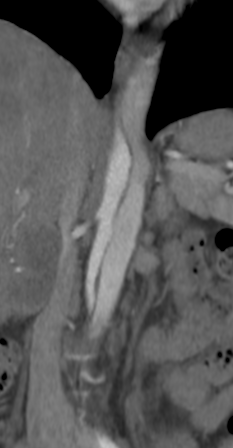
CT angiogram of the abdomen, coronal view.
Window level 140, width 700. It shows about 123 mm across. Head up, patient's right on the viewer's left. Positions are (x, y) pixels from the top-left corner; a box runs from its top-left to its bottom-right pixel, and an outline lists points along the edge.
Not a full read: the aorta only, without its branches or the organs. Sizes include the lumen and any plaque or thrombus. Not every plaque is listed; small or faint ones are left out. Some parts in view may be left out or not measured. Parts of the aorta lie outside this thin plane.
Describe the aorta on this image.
Aorta from the diaphragm to the abdominal part outline (136, 73) (149, 73) (148, 97) (137, 114) (139, 132) (122, 135) (140, 139) (141, 154) (148, 163) (141, 180) (140, 221) (109, 313) (94, 321) (86, 287) (89, 260) (116, 143) (116, 125) (121, 122) (119, 116) (126, 114) (121, 106) (126, 105) (127, 90): dissected, with a true and a false lumen, greatest width here about 22 mm. True lumen: (118, 169). False lumen: (118, 254); (136, 96).